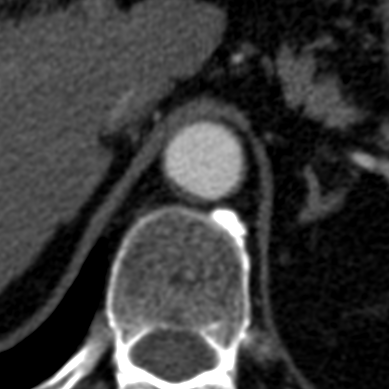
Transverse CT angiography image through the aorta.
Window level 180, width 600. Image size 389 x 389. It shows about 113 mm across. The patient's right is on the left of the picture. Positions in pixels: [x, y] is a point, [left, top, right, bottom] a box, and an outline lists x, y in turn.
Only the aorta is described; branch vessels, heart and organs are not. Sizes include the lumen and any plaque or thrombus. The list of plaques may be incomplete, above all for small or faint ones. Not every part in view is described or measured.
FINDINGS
Aorta [168, 125, 238, 200]: no aneurysm, dissection or stenosis, measuring 22 by 21 mm. Contrast-filled lumen: near 290 HU. Non-calcified wall material: [184, 191], on the right posterior side, about 80 HU.
Impression:
No aneurysm, dissection or stenosis here. Atherosclerosis, with non-calcified plaque or thrombus.